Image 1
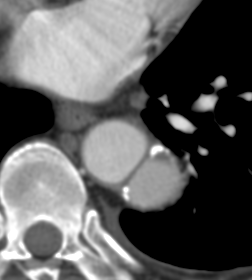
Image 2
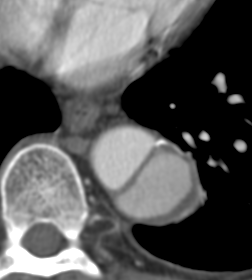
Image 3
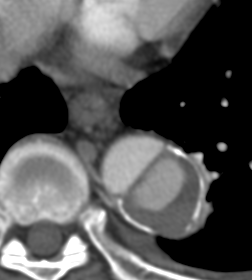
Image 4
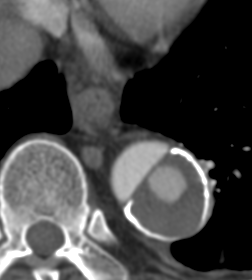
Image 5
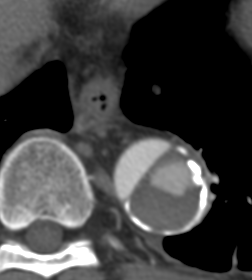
Axial CT angiography series of the aorta from top to bottom.
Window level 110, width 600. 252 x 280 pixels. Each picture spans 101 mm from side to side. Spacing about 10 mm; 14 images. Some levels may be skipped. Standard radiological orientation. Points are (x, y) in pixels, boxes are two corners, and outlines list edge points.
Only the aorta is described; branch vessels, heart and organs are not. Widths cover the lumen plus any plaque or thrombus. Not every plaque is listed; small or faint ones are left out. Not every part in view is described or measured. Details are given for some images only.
Image 4. Descending thoracic aorta (113, 141)-(210, 238): dissected, with a true and a false lumen, 42 x 36 mm. True lumen: (133, 165), along the right anterior wall. False lumen: (167, 183), near 160 HU. Non-calcified wall material: (165, 217), on the left posterior side. Wall calcification: (127, 212), on the right posterior side; (175, 151), along the anterior wall.
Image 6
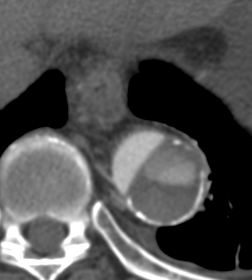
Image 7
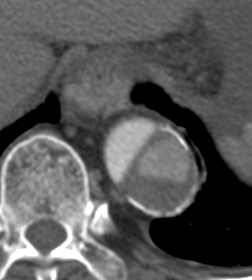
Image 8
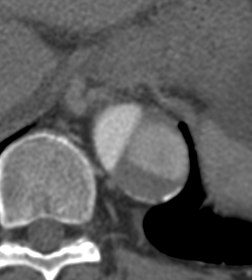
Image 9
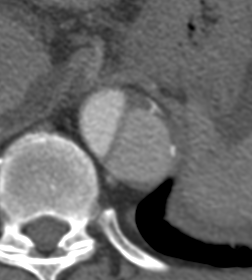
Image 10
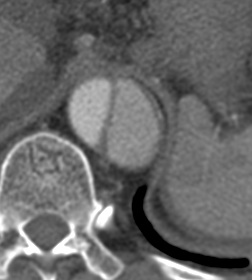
Image 8. Descending thoracic aorta (93, 104)-(190, 203): dissection, with two lumens, short axis about 33 mm (oblique cut). True lumen: (114, 129), along the right anterior wall. False lumen: (157, 149), on the left side, about 130 HU. Non-calcified wall material: (139, 181), on the posterior side; (153, 118), on the left anterior side.
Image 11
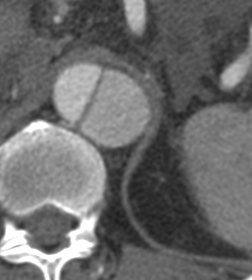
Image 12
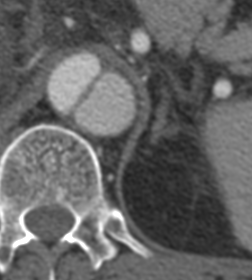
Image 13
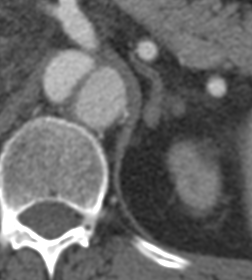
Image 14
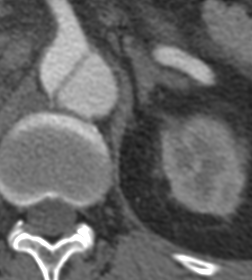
Image 13. Aorta (43, 48)-(128, 130): dissected, with a true and a false lumen, measuring 40 by 26 mm. True lumen: (63, 73), along the right anterior wall. False lumen: (101, 98), along the left posterior wall, about 190 HU.
Summary:
Dissection of the descending thoracic aorta, seen from images 1 to 14, widest on image 4 (short axis about 36 mm). Calcified plaque.